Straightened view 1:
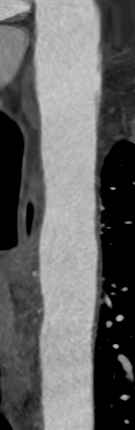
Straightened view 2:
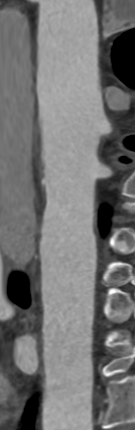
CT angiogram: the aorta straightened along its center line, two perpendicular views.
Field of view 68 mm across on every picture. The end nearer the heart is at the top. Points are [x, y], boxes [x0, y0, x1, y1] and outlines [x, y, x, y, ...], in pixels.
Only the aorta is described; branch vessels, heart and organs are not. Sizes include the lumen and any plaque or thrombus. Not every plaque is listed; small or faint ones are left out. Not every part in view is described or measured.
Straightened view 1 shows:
Aorta from the ascending part to the descending thoracic part outline [33, 0, 94, 0, 99, 12, 101, 85, 95, 126, 94, 229, 99, 234, 97, 249, 100, 255, 96, 263, 96, 299, 90, 336, 92, 429, 44, 429, 42, 371, 38, 360, 43, 322, 38, 250, 46, 203, 41, 114, 35, 88, 37, 36]: single lumen, without aneurysm or stenosis, up to about 33 mm wide on this picture.
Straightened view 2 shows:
Aorta from the ascending part to the descending thoracic part outline [32, 0, 93, 0, 97, 17, 100, 107, 109, 123, 105, 130, 94, 134, 92, 142, 98, 159, 98, 174, 90, 187, 96, 243, 90, 355, 92, 429, 42, 429, 45, 374, 39, 232, 46, 192, 42, 178, 36, 90, 39, 4]: not aneurysmal, dissected or narrowed, up to about 32 mm wide on this picture.
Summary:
No aneurysm, dissection or stenosis here.